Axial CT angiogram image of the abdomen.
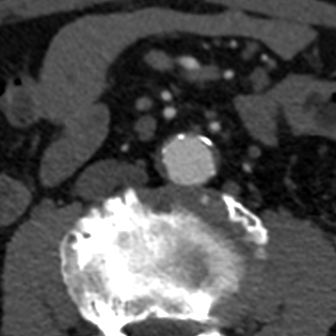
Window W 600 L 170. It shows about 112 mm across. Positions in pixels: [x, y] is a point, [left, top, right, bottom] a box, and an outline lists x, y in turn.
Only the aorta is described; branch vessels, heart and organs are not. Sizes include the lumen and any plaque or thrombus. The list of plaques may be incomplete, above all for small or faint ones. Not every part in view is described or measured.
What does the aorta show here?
Abdominal aorta: [162, 133, 213, 182]
- finding: single lumen, without aneurysm or stenosis
- size: diameter about 17 mm
- wall calcification: [181, 136], on the anterior side; [207, 141], along the left anterior wall